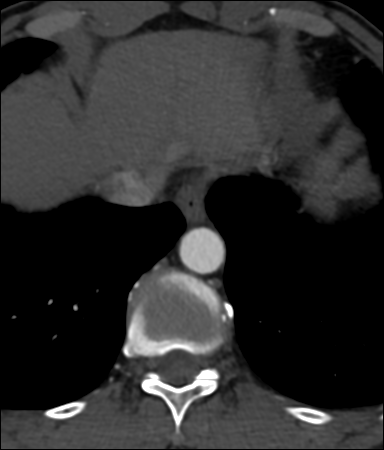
CT angiogram of the chest, axial slice.
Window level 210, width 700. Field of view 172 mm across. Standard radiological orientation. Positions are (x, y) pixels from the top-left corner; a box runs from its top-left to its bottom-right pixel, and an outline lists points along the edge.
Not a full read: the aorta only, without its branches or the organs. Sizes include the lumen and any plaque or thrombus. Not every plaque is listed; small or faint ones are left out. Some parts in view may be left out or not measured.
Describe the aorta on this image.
Descending aorta: (180, 228)-(222, 272)
- finding: unremarkable
- size: about 20 mm across